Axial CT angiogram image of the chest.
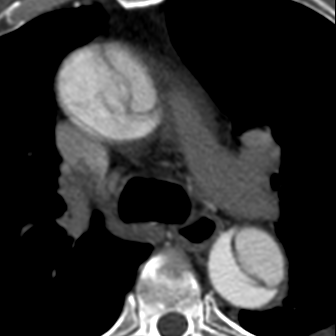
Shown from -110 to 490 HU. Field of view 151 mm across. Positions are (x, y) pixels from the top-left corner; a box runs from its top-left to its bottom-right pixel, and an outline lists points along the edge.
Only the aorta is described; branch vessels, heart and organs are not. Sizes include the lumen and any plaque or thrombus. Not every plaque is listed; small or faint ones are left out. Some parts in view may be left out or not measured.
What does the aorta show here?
Ascending aorta: outline (106, 44) (135, 46) (142, 49) (156, 64) (168, 87) (168, 115) (162, 130) (148, 147) (140, 150) (124, 150) (106, 139) (85, 135) (70, 120) (59, 101) (58, 74) (64, 61) (79, 49)
- finding: dissected, with a true and a false lumen
- size: measuring 54 by 45 mm
- true lumen: (136, 86), on the left anterior side, about 270 HU
- false lumen: (90, 93), on the right side, near 320 HU
- non-calcified plaque or thrombus: (162, 102), along the left wall
Descending aorta: outline (245, 227) (254, 227) (269, 234) (283, 257) (286, 291) (279, 301) (259, 308) (236, 307) (228, 302) (213, 288) (207, 270) (210, 248) (218, 234) (230, 228)
- finding: dissected, with a true and a false lumen
- size: about 37 mm across
- true lumen: (258, 256), along the left anterior wall
- false lumen: outline (230, 229) (233, 229) (230, 246) (239, 269) (265, 290) (275, 291) (274, 297) (259, 308) (236, 307) (223, 298) (210, 282) (207, 270) (210, 248) (221, 231), along the right posterior wall, near 370 HU
- non-calcified plaque or thrombus: (282, 288), on the left posterior side
Stanford type A dissection, since it involves the ascending aorta.